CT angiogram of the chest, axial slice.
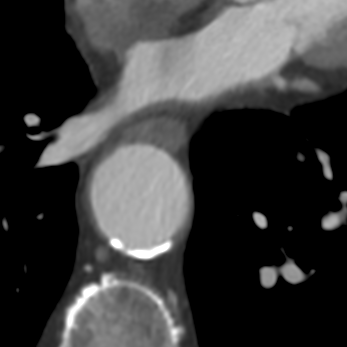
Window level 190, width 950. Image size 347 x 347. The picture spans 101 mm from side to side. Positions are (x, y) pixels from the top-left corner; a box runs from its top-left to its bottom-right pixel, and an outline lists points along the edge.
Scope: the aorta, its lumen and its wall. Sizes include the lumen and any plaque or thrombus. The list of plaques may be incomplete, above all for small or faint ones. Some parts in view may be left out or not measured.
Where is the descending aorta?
(91, 145)-(187, 254).
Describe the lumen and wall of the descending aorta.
Contrast-filled lumen: about 360 HU. Non-calcified plaque or thrombus: (175, 235), on the left posterior side. Wall calcification: (141, 254), on the posterior side.
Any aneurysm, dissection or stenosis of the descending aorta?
No aneurysm, dissection or stenosis.
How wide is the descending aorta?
About 30 mm across.